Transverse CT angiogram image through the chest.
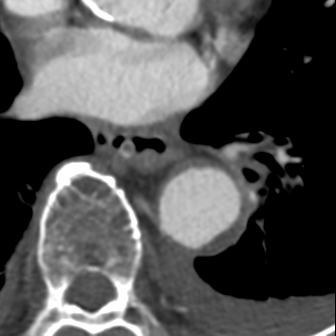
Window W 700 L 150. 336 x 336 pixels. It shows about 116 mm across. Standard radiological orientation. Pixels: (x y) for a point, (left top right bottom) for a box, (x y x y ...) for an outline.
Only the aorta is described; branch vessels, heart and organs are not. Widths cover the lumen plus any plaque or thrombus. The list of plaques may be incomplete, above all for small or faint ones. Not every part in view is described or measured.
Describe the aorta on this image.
Descending aorta (158 163 244 249): mild dilatation, about 31 mm across. Lumen: about 310 HU. Non-calcified wall material: outline (237 219 242 223 226 243 206 248 214 236 227 230), on the left posterior side, about 20 HU.